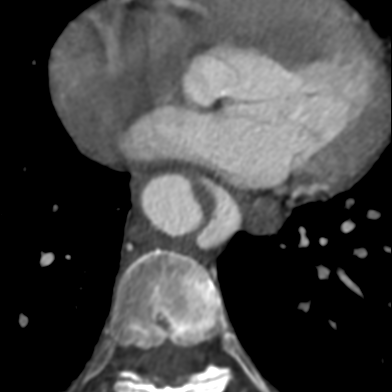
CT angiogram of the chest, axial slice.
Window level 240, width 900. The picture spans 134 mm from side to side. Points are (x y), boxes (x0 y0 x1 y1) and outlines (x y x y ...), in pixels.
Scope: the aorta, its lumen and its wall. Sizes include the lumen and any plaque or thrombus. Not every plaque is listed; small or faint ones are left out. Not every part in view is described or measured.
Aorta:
Descending thoracic aorta outline (161 174 182 174 190 180 207 178 221 186 238 205 240 226 212 246 202 246 188 234 152 230 142 210 140 195 142 189): dissected, with a true and a false lumen, about 22 mm wide, cut at a slant. True lumen: outline (161 174 182 174 191 181 193 195 202 212 202 223 191 232 168 234 153 225 144 214 140 204 142 189), on the right side, near 430 HU. False lumen: (226 219), on the left side, about 420 HU.
IMPRESSION
Dissection of the descending thoracic aorta.